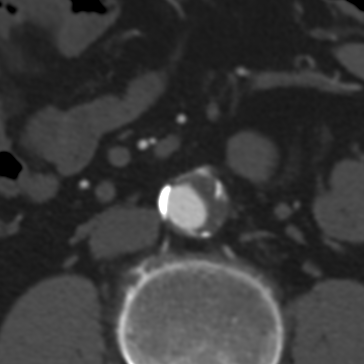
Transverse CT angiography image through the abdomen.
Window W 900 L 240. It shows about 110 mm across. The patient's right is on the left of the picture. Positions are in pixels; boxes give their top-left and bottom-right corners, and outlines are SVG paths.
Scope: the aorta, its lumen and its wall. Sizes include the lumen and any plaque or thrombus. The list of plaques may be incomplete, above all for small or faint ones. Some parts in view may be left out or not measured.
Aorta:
Abdominal aorta outline M200 167H209L225 186L227 210L206 235H191L177 230L159 212V192L166 183Z: stenosis, diameter about 20 mm. Lumen: outline M182 183H187L203 201L207 216L202 226L181 229L171 222L170 199Z, on the right posterior side, taking 35% of the vessel's area, about 410 HU. Non-calcified plaque or thrombus: outline M186 174L210 178L216 197L227 201L225 216L214 227L205 224L208 212L204 201L187 182L178 180Z, on the left side. Calcified plaque: (x=163, y=198), along the right wall.
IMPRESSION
Stenosis of the abdominal aorta. Calcified plaque.